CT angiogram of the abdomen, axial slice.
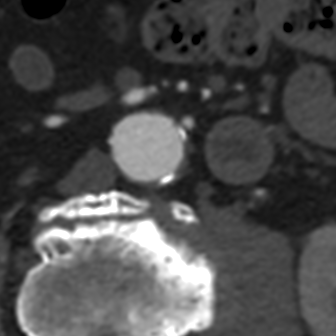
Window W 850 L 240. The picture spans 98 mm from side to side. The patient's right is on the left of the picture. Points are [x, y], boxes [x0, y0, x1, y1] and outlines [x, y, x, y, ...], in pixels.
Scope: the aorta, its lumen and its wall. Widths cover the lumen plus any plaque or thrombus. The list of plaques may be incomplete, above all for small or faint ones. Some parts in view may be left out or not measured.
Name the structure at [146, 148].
Lumen of the abdominal aorta.
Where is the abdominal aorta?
[109, 107, 182, 184].
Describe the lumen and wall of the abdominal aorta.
Lumen: near 370 HU. Calcified plaque: [166, 179], on the left posterior side.
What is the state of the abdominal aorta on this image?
Not aneurysmal, dissected or narrowed.
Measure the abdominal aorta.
Measuring 24 by 20 mm.